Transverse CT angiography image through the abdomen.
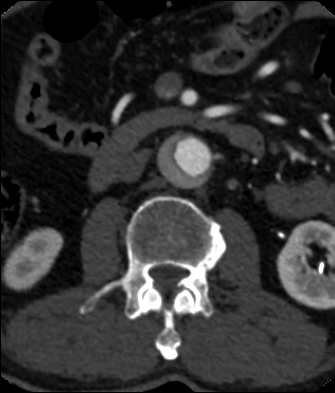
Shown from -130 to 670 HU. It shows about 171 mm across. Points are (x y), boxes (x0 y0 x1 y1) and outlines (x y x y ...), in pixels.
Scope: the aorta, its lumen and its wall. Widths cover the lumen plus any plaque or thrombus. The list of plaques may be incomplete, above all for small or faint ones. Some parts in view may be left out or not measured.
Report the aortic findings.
Abdominal aorta (159 134 214 188): dissection, with two lumens, measuring 31 by 26 mm. True lumen: outline (188 136 205 144 211 155 206 171 197 177 198 181 193 182 183 178 186 174 176 163 173 155 177 141), on the left anterior side. False lumen: outline (166 139 169 141 167 156 171 167 185 181 191 183 204 181 203 185 196 188 183 188 171 182 161 172 159 150), on the right posterior side, about 200 HU. Non-calcified plaque or thrombus: outline (211 162 214 163 213 174 211 177 205 178 203 177 204 173), on the left posterior side, about 90 HU.